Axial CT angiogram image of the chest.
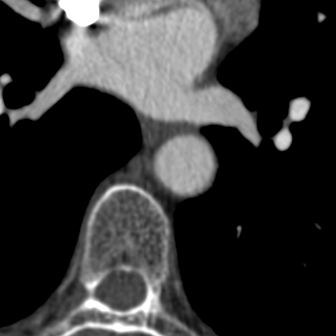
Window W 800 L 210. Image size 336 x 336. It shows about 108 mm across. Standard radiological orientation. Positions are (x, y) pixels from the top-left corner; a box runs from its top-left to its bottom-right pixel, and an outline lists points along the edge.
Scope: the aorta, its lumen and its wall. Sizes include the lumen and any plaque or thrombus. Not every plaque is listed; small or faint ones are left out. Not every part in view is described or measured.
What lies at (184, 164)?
Patent lumen of the descending thoracic aorta.
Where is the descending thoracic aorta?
(155, 135)-(212, 192).
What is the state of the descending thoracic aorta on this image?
No aneurysm, dissection or stenosis.
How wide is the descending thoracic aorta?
Measuring 19 by 18 mm.
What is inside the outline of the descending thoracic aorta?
Patent lumen: about 340 HU.